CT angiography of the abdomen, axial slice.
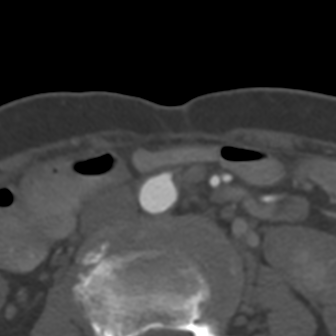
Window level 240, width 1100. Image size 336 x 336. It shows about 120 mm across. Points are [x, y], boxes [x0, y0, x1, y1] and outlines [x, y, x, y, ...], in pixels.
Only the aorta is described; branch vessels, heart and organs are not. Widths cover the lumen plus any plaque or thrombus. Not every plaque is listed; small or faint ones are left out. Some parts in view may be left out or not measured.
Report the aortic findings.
Abdominal aorta outline [155, 177, 166, 177, 174, 186, 174, 200, 161, 211, 149, 211, 141, 203, 143, 185]: not aneurysmal, dissected or narrowed, 13 x 12 mm.